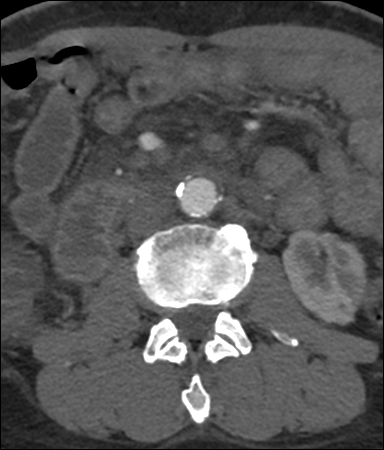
Axial CT angiography image of the abdomen.
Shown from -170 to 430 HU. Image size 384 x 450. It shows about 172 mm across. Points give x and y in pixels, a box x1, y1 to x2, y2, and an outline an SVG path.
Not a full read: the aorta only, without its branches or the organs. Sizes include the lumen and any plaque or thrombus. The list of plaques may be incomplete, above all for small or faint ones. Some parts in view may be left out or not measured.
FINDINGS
Abdominal aorta x1=176 y1=177 x2=216 y2=218: single lumen, without aneurysm or stenosis, measuring 19 by 17 mm. Contrast-filled lumen: outline M195 179L207 180L215 192L214 204L205 214L189 213L180 200L185 184Z, about 240 HU. Wall calcification: (x=180, y=188), along the right wall; (x=193, y=214), on the posterior side.
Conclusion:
No aneurysm, dissection or stenosis here. Atherosclerosis, with aortic wall calcification.